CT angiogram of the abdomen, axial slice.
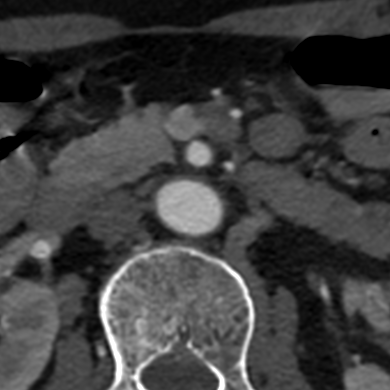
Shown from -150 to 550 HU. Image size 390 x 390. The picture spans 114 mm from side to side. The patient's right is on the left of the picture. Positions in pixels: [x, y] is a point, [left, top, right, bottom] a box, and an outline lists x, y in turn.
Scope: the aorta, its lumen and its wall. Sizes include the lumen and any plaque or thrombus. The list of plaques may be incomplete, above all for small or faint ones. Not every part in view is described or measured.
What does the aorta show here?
Abdominal aorta: [158, 182, 219, 232]
- finding: no aneurysm, dissection or stenosis
- size: short axis about 15 mm (oblique cut)
- patent lumen: near 320 HU